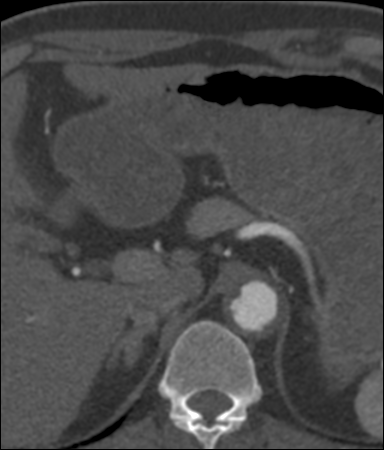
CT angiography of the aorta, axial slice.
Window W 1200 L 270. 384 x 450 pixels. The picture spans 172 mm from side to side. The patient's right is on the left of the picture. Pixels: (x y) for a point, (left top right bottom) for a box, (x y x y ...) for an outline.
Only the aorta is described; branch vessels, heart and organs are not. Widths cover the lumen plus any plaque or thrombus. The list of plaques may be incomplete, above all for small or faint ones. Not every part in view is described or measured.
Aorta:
Aorta (224 272 284 333): mild dilatation, about 28 mm across. Lumen: outline (251 282 263 282 275 293 276 298 275 315 260 329 241 327 236 322 231 308 233 301 242 294 242 287). Non-calcified wall material: (233 290).
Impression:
Mild dilatation of the aorta. Non-calcified plaque or thrombus.